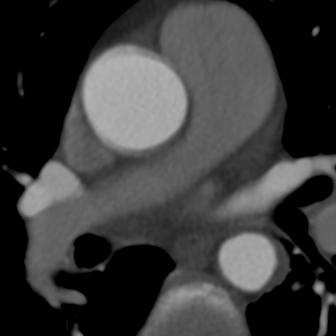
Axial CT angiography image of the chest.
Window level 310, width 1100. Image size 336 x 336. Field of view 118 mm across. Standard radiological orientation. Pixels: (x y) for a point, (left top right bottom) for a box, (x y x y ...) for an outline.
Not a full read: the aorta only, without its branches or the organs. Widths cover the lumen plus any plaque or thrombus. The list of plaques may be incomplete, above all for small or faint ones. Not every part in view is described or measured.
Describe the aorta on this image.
Proximal ascending aorta: (82 47 185 149)
- finding: borderline calibre; not dissected or narrowed
- size: 38 x 34 mm
- lumen: near 480 HU
Descending thoracic aorta: (218 233 276 291)
- finding: no aneurysm, dissection or stenosis
- size: diameter about 21 mm
- lumen: about 460 HU